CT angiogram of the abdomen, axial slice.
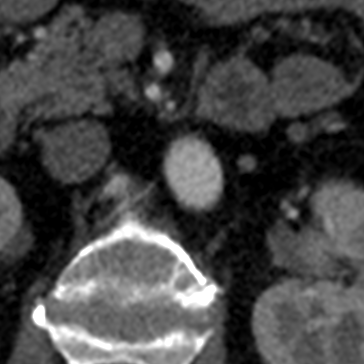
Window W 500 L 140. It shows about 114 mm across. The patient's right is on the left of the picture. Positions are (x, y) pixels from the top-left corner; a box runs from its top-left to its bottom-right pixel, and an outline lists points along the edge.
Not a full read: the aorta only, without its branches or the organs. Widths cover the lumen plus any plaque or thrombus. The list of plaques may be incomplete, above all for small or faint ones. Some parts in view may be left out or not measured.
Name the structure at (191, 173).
Patent lumen of the abdominal aorta.
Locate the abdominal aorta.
Outline (179, 144) (200, 144) (218, 164) (218, 190) (204, 204) (187, 204) (172, 186) (167, 162).
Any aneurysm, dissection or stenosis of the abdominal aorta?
Not aneurysmal, dissected or narrowed.
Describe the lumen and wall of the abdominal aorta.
Patent lumen: about 200 HU.
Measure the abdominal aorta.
About 15 mm wide, cut at a slant.